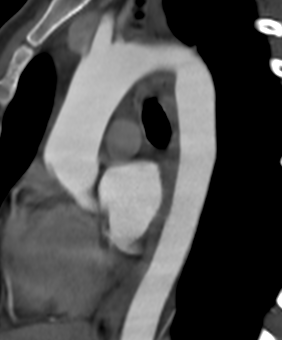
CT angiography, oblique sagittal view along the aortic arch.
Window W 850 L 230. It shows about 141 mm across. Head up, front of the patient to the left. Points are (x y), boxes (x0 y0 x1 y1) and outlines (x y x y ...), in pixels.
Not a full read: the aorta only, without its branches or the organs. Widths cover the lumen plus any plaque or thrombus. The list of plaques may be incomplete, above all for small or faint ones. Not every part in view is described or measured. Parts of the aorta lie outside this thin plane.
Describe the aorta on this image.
Aorta from the ascending part to the descending thoracic part outline (109 31 113 44 188 51 213 93 213 157 194 238 150 339 122 339 127 310 177 199 184 162 179 67 161 63 144 70 121 95 96 149 90 198 75 198 45 159 67 87 95 37): normal, greatest width here about 25 mm.